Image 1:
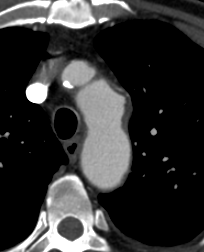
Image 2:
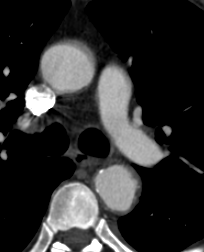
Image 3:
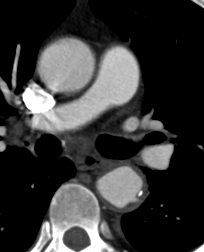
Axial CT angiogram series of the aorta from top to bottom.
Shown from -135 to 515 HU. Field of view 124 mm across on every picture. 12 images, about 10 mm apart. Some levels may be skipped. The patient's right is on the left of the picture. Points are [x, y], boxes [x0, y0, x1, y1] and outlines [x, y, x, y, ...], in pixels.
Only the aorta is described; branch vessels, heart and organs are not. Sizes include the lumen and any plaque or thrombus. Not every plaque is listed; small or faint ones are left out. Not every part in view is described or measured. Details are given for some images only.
Image 1. Aortic arch outline [78, 63, 85, 63, 94, 71, 94, 80, 103, 80, 123, 98, 120, 128, 129, 144, 128, 165, 119, 182, 110, 187, 99, 187, 93, 183, 81, 165, 81, 153, 88, 135, 85, 115, 77, 102, 81, 87, 67, 87, 63, 84, 63, 76]: wall partly thickened by non-enhancing material, cut lengthwise, about 28 mm wide. Wall calcification: [66, 84].
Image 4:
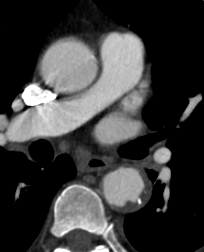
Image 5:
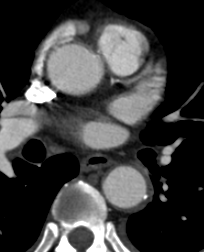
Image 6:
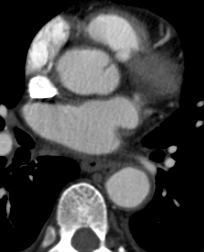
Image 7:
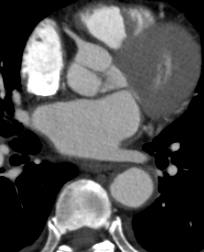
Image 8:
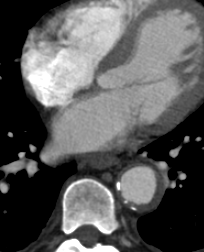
Image 6. Descending thoracic aorta outline [122, 163, 139, 164, 151, 176, 151, 196, 139, 208, 119, 208, 107, 196, 107, 176, 114, 167]: non-enhancing wall thickening beside the lumen, measuring 30 by 29 mm. Contrast-filled lumen: [128, 187], 70% of the cross-section. Wall thickening: [140, 168], on the left anterior side.
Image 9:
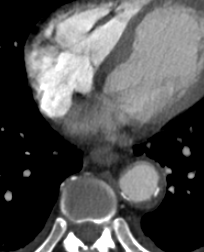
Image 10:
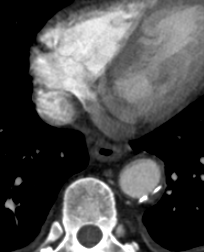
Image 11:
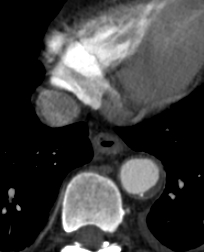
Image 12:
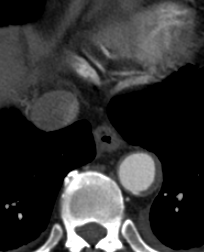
Image 11. Descending thoracic aorta outline [139, 155, 154, 158, 161, 165, 164, 174, 161, 189, 154, 196, 145, 199, 130, 196, 123, 189, 120, 181, 122, 166, 130, 158]: non-enhancing thickening of the wall, 28 x 27 mm. Contrast-filled lumen: [138, 176], 65% of the cross-section. Wall thickening: [152, 191], on the left posterior side.
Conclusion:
Non-enhancing wall thickening of the aortic arch and descending thoracic aorta, seen from images 1 to 12. Calcified plaque.